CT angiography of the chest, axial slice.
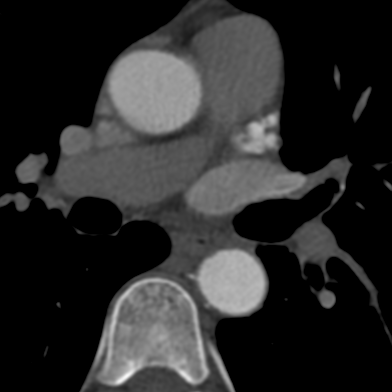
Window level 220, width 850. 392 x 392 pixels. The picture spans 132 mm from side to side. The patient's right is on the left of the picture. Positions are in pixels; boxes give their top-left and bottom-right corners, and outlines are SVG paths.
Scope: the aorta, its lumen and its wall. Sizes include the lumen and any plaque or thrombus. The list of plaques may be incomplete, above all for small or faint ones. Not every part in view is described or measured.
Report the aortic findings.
Proximal ascending aorta x1=110 y1=52 x2=198 y2=130: no aneurysm, dissection or stenosis, measuring 30 by 26 mm.
Descending thoracic aorta x1=199 y1=251 x2=264 y2=314: single lumen, without aneurysm or stenosis, 23 x 21 mm. Lumen: near 370 HU.